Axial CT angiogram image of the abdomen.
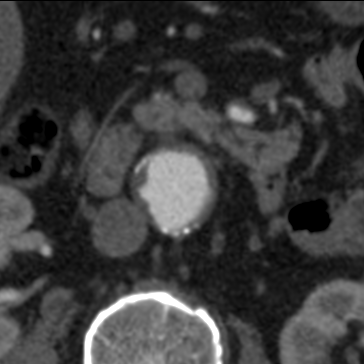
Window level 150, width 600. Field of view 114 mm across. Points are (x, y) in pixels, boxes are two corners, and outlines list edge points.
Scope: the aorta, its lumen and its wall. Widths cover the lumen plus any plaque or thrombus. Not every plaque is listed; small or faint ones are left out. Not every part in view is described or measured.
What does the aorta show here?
Abdominal aorta outline (165, 148) (194, 150) (211, 165) (218, 178) (218, 199) (211, 213) (183, 232) (163, 232) (142, 213) (135, 199) (133, 172) (137, 165): aneurysm, 27 x 26 mm. Lumen: (176, 187). Non-calcified wall material: outline (138, 182) (144, 185) (139, 191) (149, 203) (153, 214) (150, 220) (137, 206) (135, 185), on the right side; outline (211, 189) (218, 191) (211, 213) (193, 228) (187, 228) (187, 221) (195, 217), along the left posterior wall; (211, 175), on the left side.